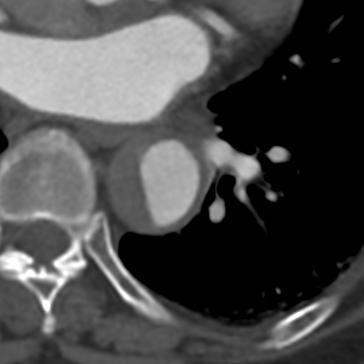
Transverse CT angiogram image through the chest.
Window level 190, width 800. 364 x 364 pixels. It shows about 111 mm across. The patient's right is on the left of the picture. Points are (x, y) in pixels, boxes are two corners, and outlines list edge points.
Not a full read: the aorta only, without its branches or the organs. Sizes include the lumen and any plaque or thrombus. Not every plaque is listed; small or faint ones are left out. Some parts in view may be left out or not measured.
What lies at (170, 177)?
True lumen of the descending thoracic aorta.
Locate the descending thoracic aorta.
(112, 139)-(197, 224).
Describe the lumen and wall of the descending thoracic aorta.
True lumen: (170, 177), on the left side. False lumen: outline (142, 139) (157, 142) (149, 146) (140, 160) (152, 224) (128, 217) (112, 194) (112, 169) (119, 156), along the right wall, about 70 HU.
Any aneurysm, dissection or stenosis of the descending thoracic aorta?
Dissected, with a true and a false lumen.
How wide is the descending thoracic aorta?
Measuring 27 by 26 mm.